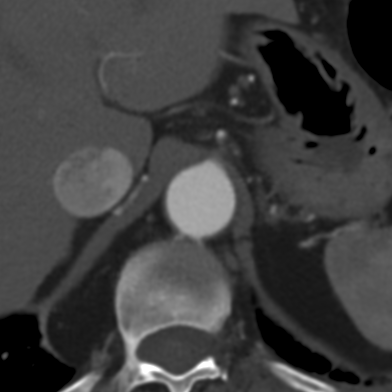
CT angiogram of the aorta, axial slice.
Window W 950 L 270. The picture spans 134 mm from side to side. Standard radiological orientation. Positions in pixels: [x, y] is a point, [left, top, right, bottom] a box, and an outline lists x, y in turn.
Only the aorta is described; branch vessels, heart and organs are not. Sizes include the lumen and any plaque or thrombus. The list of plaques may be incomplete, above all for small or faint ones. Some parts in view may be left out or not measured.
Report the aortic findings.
Aorta [166, 162, 235, 237]: single lumen, without aneurysm or stenosis, about 25 mm across.